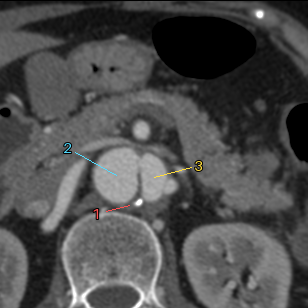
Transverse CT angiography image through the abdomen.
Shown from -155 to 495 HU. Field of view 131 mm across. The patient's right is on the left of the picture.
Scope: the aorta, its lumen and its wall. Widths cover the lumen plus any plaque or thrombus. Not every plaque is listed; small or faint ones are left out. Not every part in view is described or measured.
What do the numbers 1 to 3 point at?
1. Calcified plaque in the abdominal aorta.
2. False lumen of the abdominal aorta.
3. True lumen of the abdominal aorta.
Dissection of the abdominal aorta. Aortic wall calcification.